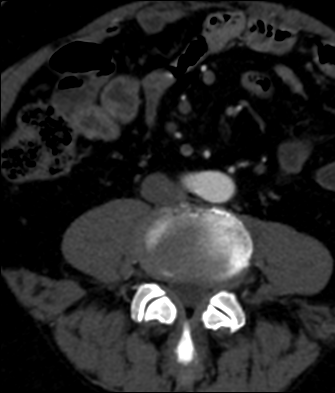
Transverse CT angiogram image through the abdomen.
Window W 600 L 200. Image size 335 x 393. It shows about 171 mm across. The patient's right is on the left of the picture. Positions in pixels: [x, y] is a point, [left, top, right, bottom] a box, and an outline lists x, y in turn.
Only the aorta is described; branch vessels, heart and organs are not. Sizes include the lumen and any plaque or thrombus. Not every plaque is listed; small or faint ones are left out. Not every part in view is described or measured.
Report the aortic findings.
Abdominal aorta [187, 173, 232, 201]: without aneurysm or stenosis, short axis about 14 mm, close to where it divides. Patent lumen: about 290 HU.